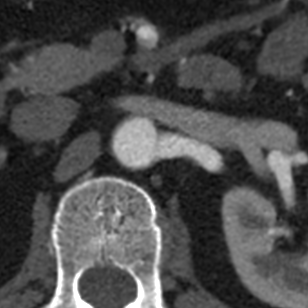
Axial CT angiography image of the abdomen.
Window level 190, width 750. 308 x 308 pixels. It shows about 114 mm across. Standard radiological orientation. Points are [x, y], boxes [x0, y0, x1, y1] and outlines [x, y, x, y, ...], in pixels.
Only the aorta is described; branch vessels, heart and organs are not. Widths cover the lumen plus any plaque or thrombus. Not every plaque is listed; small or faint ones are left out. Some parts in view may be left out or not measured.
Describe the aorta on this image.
Abdominal aorta: [113, 118, 161, 166]
- finding: not aneurysmal, dissected or narrowed
- size: diameter about 18 mm